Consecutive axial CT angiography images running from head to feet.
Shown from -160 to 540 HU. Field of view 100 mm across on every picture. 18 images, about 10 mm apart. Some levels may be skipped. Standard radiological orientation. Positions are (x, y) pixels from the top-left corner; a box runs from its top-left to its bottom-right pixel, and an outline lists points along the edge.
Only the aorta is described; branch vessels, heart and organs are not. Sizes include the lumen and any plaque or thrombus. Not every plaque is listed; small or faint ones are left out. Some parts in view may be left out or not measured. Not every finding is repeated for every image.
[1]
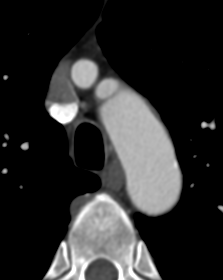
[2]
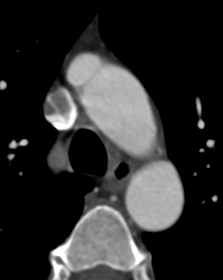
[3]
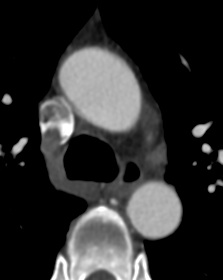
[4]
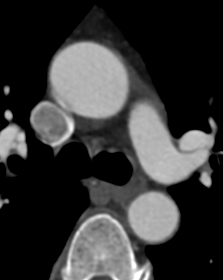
Image 3. Ascending aorta (59, 49)-(139, 130): no aneurysm, dissection or stenosis, about 30 mm wide, cut at a slant. Descending aorta (128, 182)-(179, 236): normal, measuring 25 by 23 mm.
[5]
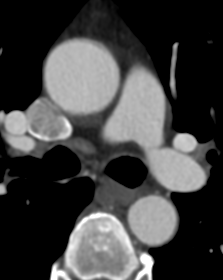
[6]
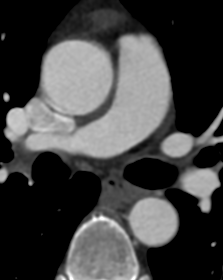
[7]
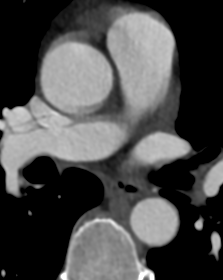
Image 6. Proximal ascending aorta (41, 41)-(112, 114): single lumen, without aneurysm or stenosis, 33 x 32 mm. Descending aorta (130, 198)-(176, 244): unremarkable, about 21 mm across.
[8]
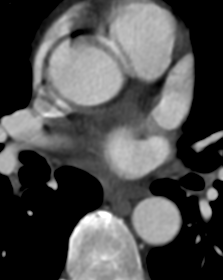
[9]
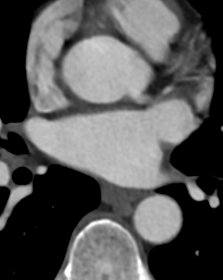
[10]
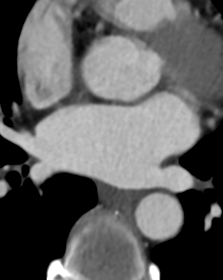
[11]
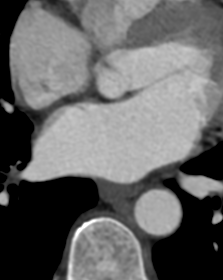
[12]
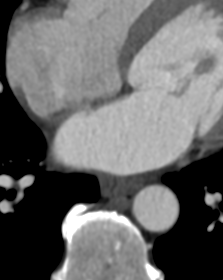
Image 11. Descending aorta (136, 189)-(179, 233): normal, 21 x 20 mm.
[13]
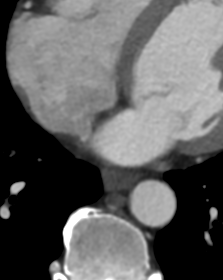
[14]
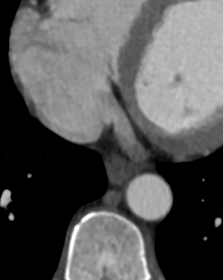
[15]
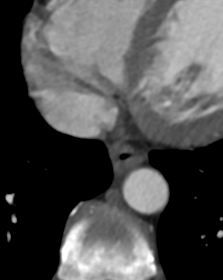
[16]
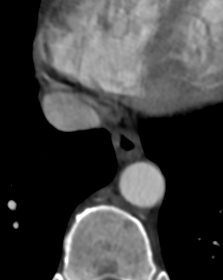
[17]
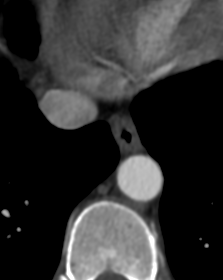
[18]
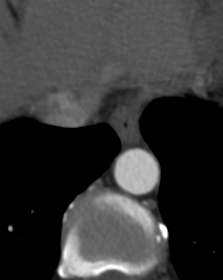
Image 15. Descending aorta (124, 170)-(166, 212): unremarkable, 20 x 19 mm.
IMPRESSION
No aneurysm, dissection or stenosis on these images.